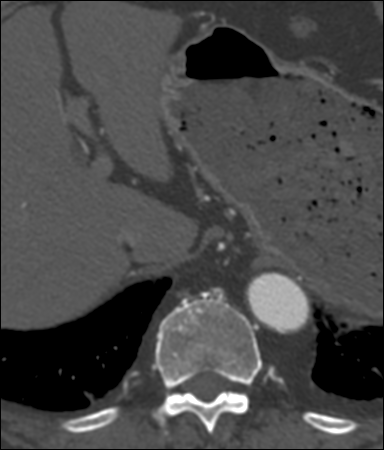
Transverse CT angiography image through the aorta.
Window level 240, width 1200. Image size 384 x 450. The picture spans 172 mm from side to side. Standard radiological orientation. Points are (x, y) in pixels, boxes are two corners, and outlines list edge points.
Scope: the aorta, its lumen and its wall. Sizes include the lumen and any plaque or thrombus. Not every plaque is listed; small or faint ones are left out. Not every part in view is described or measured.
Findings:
Aorta outline (268, 275) (286, 278) (305, 299) (303, 319) (287, 332) (281, 332) (263, 320) (252, 306) (252, 285) (257, 279): single lumen, without aneurysm or stenosis, short axis about 21 mm (oblique cut).
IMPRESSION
No aneurysm, dissection or stenosis here.